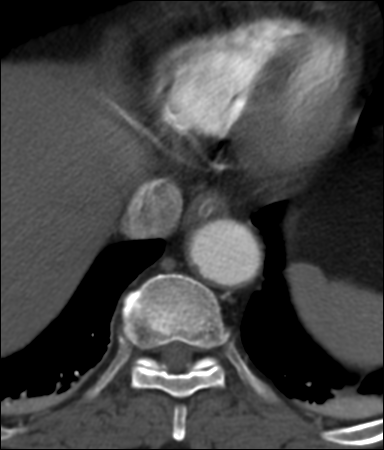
Transverse CT angiogram image through the aorta.
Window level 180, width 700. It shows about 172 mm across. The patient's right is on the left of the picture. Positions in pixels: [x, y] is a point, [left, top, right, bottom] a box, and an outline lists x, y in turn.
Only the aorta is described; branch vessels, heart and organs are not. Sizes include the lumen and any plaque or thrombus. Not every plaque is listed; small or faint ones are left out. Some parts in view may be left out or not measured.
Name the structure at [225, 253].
Contrast-filled lumen of the aorta.
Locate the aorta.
[189, 219, 257, 285].
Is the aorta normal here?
Mildly dilated; no dissection or stenosis.
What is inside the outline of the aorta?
Contrast-filled lumen: about 290 HU. Non-calcified plaque or thrombus: [195, 267], on the right posterior side.
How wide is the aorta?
Measuring 32 by 30 mm.